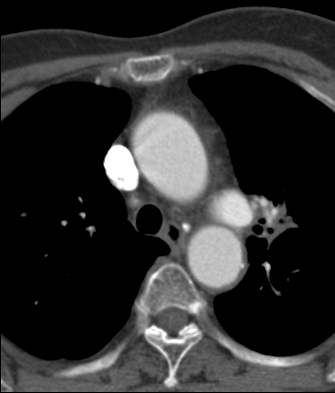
Axial CT angiography image of the chest.
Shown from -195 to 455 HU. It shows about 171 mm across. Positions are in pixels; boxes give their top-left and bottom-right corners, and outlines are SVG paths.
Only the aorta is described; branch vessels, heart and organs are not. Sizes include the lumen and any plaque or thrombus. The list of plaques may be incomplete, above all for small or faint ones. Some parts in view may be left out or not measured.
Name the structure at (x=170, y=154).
Patent lumen of the ascending aorta.
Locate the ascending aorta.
x1=135 y1=114 x2=206 y2=198.
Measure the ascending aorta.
Short axis about 33 mm (oblique cut).
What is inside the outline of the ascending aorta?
Patent lumen: near 300 HU.
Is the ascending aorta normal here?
No aneurysm, dissection or stenosis.
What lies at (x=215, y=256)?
Patent lumen of the descending aorta.
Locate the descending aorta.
x1=189 y1=228 x2=249 y2=286.
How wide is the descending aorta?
Measuring 32 by 30 mm.
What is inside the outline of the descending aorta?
Patent lumen: near 290 HU. Non-calcified plaque or thrombus: (x=245, y=257), along the left wall.
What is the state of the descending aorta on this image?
Wider than usual; no dissection or stenosis.